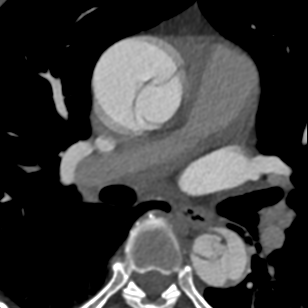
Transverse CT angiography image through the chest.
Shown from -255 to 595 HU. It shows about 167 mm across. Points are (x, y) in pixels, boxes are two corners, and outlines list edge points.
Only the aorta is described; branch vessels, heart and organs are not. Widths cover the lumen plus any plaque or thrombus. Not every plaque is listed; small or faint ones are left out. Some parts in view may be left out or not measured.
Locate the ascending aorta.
Outline (133, 37) (154, 37) (173, 47) (179, 53) (181, 68) (184, 72) (180, 103) (173, 115) (156, 129) (146, 130) (139, 135) (121, 134) (114, 131) (98, 117) (95, 111) (95, 93) (92, 85) (93, 72) (102, 54) (116, 43).
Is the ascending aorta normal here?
Dissection, with two lumens.
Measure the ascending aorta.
Measuring 56 by 49 mm.
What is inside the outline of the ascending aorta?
True lumen: (157, 104), along the left posterior wall. False lumen: (120, 75), near 360 HU.
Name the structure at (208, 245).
True lumen of the descending thoracic aorta.
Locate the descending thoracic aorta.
Outline (212, 228) (225, 228) (233, 232) (249, 249) (248, 271) (239, 279) (229, 279) (222, 285) (208, 284) (197, 274) (191, 261) (195, 240).
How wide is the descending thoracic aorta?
About 31 mm across.
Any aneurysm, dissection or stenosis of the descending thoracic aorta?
Dissection, with two lumens.
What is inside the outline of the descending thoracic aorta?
True lumen: (208, 245), on the right anterior side, about 280 HU. False lumen: outline (234, 233) (244, 244) (245, 254) (248, 257) (243, 271) (244, 275) (239, 279) (228, 278) (222, 285) (208, 284) (197, 274) (192, 265) (191, 255) (195, 254) (204, 260) (219, 259) (227, 244) (226, 238), on the left posterior side, about 300 HU.
The ascending aorta is involved: Stanford type A.